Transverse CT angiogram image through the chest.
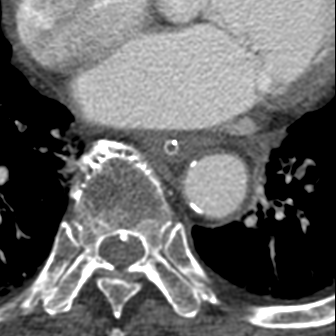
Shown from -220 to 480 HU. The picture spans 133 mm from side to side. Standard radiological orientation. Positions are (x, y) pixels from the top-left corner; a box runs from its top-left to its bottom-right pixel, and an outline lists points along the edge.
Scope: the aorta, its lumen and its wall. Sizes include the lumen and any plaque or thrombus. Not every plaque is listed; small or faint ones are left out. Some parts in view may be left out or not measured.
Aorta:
Descending thoracic aorta (178, 145)-(254, 220): not aneurysmal, dissected or narrowed, diameter about 30 mm. Patent lumen: outline (211, 155) (231, 155) (240, 160) (247, 179) (242, 199) (231, 212) (221, 217) (207, 215) (192, 201) (188, 201) (185, 193) (187, 188) (183, 182) (190, 167) (194, 169) (200, 158), near 270 HU. Non-calcified plaque or thrombus: (220, 150), along the left anterior wall, near 40 HU. Wall calcification: (193, 164), along the right anterior wall; (195, 208), along the right posterior wall.
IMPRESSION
No aneurysm, dissection or stenosis here. Atherosclerosis, with calcified and non-calcified wall material.